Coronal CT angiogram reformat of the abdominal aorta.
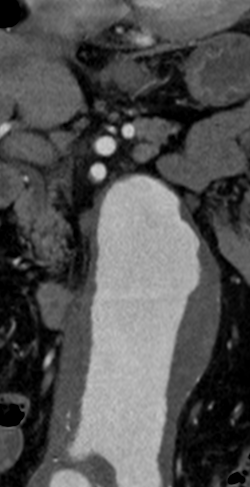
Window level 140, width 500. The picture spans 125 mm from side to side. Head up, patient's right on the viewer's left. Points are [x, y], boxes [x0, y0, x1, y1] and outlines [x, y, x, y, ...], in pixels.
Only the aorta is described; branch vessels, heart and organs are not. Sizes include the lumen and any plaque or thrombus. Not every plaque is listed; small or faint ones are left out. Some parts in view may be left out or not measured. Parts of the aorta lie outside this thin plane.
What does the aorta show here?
Abdominal aorta [45, 176, 219, 460]: aneurysmal, greatest width here about 62 mm. Lumen: outline [135, 176, 156, 180, 176, 197, 181, 220, 199, 242, 196, 249, 199, 277, 186, 295, 174, 336, 164, 393, 165, 420, 156, 459, 107, 460, 91, 448, 78, 458, 69, 449, 80, 425, 91, 362, 91, 309, 98, 288, 101, 208, 117, 181], near 220 HU. Non-calcified wall material: [60, 451]; [85, 321]; [194, 346].